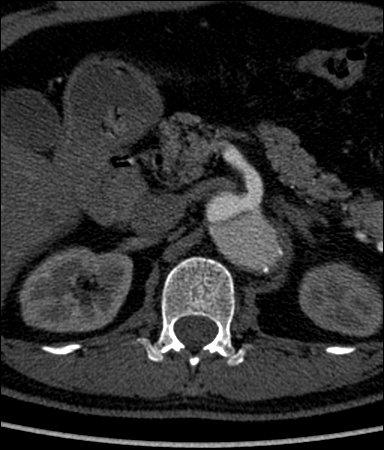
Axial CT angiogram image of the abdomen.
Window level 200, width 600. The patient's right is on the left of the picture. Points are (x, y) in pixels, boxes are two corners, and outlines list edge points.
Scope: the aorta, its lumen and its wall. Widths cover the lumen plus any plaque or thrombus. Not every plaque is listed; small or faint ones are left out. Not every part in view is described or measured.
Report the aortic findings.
Abdominal aorta (206, 183)-(284, 272): dissection. True lumen: outline (247, 183) (261, 184) (263, 189) (261, 200) (249, 209) (240, 211) (238, 215) (224, 224) (211, 229) (212, 226) (207, 219) (207, 203) (219, 192) (227, 191) (237, 196) (242, 195) (248, 190), along the right anterior wall, about 280 HU. False lumen: outline (256, 205) (260, 209) (261, 216) (275, 230) (281, 255) (277, 257) (274, 264) (270, 266) (265, 264) (261, 269) (252, 269) (244, 264) (233, 263) (219, 249) (210, 233), along the posterior wall, about 190 HU. Wall calcification: (265, 269), on the left posterior side.